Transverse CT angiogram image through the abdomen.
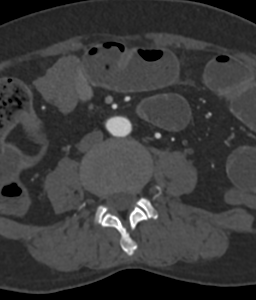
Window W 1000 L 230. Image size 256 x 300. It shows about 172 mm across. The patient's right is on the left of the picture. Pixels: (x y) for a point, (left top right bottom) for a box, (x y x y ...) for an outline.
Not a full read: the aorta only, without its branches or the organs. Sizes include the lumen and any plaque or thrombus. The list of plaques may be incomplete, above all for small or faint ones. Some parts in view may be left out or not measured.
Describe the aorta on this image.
Abdominal aorta (107 117 130 136): normal, short axis about 13 mm (oblique cut). Patent lumen: near 460 HU.